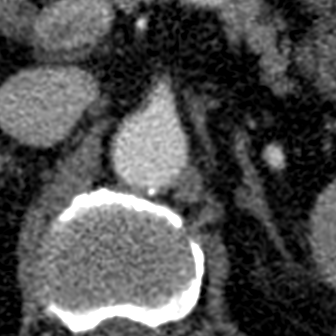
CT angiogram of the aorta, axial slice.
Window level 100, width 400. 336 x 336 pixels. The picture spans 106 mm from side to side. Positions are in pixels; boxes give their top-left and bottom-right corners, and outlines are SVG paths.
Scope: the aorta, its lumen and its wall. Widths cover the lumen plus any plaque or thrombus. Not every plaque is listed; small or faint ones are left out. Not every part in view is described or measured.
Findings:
Aorta outline M147 109L171 113L178 120L186 143V165L170 185L158 191L131 185L115 169L113 161L115 135L137 111Z: not aneurysmal, dissected or narrowed, diameter about 25 mm. Patent lumen: about 190 HU.
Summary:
No aneurysm, dissection or stenosis here.